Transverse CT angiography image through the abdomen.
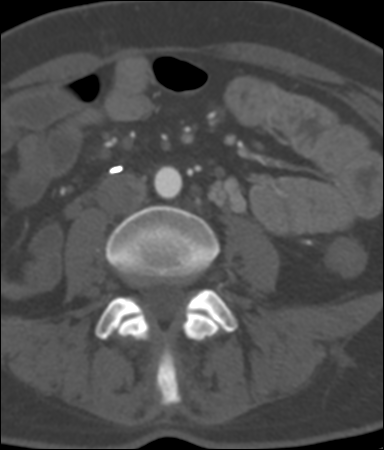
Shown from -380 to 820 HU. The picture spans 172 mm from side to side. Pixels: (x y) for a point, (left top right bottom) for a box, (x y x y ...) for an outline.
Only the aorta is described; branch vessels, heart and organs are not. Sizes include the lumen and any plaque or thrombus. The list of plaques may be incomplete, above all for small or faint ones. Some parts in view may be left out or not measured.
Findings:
Abdominal aorta (158 170 179 195): unremarkable, 12 x 10 mm. Lumen: about 460 HU.
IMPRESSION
Normal aorta here.